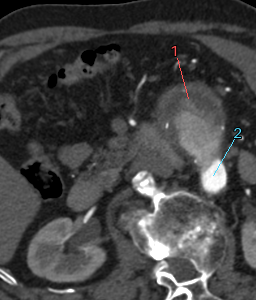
CT angiography of the abdomen, axial slice.
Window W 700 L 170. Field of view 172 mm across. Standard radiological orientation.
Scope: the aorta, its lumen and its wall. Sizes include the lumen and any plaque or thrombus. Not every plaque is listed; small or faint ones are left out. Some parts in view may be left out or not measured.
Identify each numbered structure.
1. Non-calcified wall material in the abdominal aorta.
2. Lumen of the abdominal aorta.
Aneurysm of the abdominal aorta. Non-calcified plaque or thrombus.